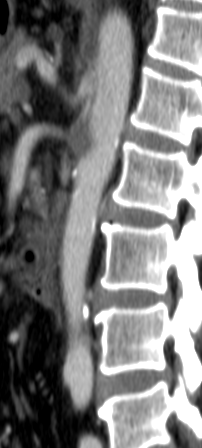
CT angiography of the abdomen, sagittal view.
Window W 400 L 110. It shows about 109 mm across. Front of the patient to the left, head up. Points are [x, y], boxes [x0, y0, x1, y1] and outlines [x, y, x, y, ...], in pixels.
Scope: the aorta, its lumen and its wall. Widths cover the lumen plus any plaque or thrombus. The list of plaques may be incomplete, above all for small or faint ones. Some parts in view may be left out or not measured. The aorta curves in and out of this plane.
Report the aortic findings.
Aorta from the descending thoracic part to the abdominal part [71, 15, 134, 198]: dissected, though this cut is not the best view of it, only partly in this plane. True lumen: [107, 110]. False lumen: outline [81, 113, 92, 114, 89, 125, 93, 136, 93, 145, 91, 151, 77, 161, 74, 158, 74, 151, 77, 149, 71, 143, 77, 140, 75, 135]; [89, 87]; outline [95, 45, 99, 50, 96, 66, 97, 76, 88, 77, 89, 67, 85, 65, 88, 58, 87, 51]. Non-calcified plaque or thrombus: [97, 39], about 50 HU.
Abdominal aorta [63, 185, 99, 324]: not aneurysmal, dissected or narrowed, greatest width here about 15 mm. Calcified plaque: [85, 312].
Abdominal aorta [64, 339, 93, 396]: single lumen, without aneurysm or stenosis, up to about 14 mm wide on this picture.